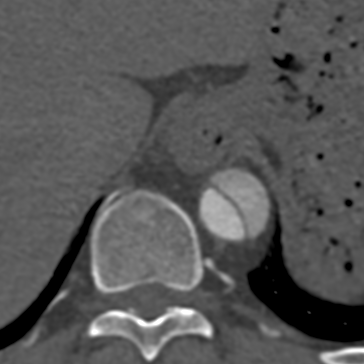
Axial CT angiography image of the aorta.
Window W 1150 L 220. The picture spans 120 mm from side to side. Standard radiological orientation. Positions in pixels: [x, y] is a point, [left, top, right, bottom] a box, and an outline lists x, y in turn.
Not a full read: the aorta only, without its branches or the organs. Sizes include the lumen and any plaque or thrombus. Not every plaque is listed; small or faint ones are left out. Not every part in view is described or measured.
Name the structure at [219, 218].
True lumen of the aorta.
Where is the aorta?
[201, 170, 267, 240].
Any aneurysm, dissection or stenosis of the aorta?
Dissection, with two lumens.
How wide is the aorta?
About 23 mm across.
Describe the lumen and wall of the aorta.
True lumen: outline [206, 189, 213, 196, 220, 194, 226, 207, 236, 211, 236, 219, 244, 220, 242, 240, 220, 238, 205, 225, 201, 219, 201, 198], along the right posterior wall, near 420 HU. False lumen: outline [227, 170, 252, 176, 265, 191, 267, 217, 254, 236, 245, 231, 245, 220, 237, 204, 212, 181], along the left anterior wall, near 280 HU.